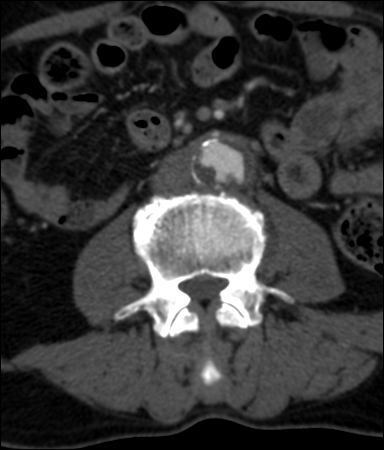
Transverse CT angiography image through the abdomen.
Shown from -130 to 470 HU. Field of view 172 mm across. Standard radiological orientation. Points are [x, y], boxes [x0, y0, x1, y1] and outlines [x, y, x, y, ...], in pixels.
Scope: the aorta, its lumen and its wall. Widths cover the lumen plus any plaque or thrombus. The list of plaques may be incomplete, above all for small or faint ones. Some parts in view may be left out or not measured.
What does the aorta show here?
[{"segment": "abdominal aorta", "location": "outline [211, 140, 235, 140, 246, 148, 249, 154, 249, 173, 243, 182, 225, 188, 209, 188, 195, 185, 191, 181, 188, 157, 203, 141]", "finding": "wall thickened by plaque or thrombus, with at most mild narrowing of the lumen", "size": "measuring 29 by 22 mm", "patent lumen": "outline [212, 140, 240, 153, 243, 166, 241, 183, 228, 173, 225, 180, 216, 180, 216, 170, 211, 165, 201, 164, 200, 156, 203, 150, 212, 144], 50% of the cross-section", "non-calcified wall material": "outline [196, 160, 203, 167, 212, 167, 215, 170, 217, 182, 225, 183, 227, 176, 230, 176, 236, 185, 225, 188, 209, 188, 203, 185, 194, 172], on the right posterior side; outline [231, 144, 240, 144, 246, 148, 249, 154, 248, 174, 245, 174, 242, 154, 233, 149], along the left wall", "calcified plaque": "[205, 143], on the right anterior side"}]